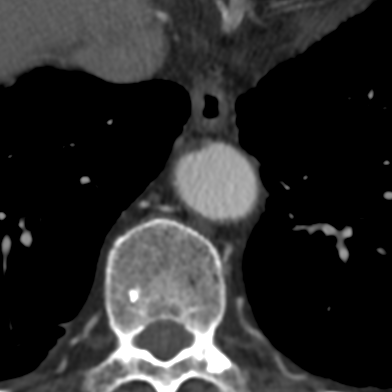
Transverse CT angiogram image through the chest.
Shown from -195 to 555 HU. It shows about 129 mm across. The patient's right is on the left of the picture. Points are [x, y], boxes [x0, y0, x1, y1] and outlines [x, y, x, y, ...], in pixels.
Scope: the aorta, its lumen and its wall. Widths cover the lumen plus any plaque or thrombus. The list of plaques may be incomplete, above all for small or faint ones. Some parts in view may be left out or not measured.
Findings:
Descending aorta outline [210, 144, 229, 146, 254, 173, 256, 197, 243, 216, 204, 216, 179, 193, 175, 183, 177, 165, 188, 154, 200, 152]: single lumen, without aneurysm or stenosis, about 24 mm wide, cut at a slant.
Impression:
No aneurysm, dissection or stenosis here.